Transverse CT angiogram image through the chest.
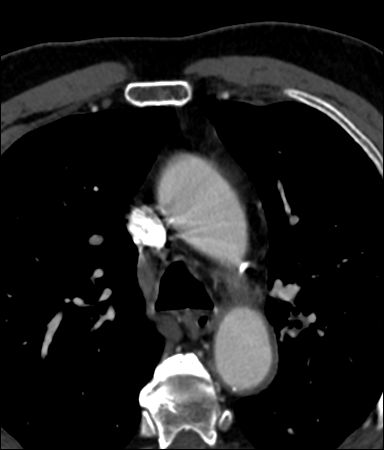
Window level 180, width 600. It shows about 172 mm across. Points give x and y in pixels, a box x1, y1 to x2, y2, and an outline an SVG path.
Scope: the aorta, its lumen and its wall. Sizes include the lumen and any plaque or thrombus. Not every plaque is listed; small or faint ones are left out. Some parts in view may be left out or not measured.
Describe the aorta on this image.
Ascending aorta: x1=170 y1=159 x2=243 y2=260
- finding: no aneurysm, dissection or stenosis
- size: seen along its length, about 26 mm in width
Descending thoracic aorta: x1=216 y1=309 x2=269 y2=387
- finding: not aneurysmal, dissected or narrowed
- size: about 24 mm wide, cut at a slant